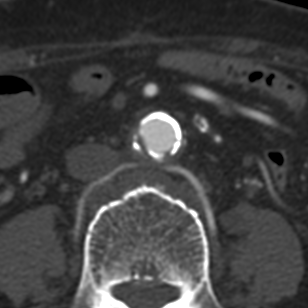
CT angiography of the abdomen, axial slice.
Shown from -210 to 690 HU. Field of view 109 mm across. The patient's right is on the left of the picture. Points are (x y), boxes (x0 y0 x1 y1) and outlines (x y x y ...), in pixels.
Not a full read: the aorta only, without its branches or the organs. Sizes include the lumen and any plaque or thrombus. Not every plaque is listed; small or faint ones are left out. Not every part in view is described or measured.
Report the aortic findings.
Abdominal aorta outline (150 112 166 112 185 133 185 148 171 162 147 160 131 148 131 126): luminal narrowing, measuring 21 by 18 mm. Calcified plaque: (175 125).